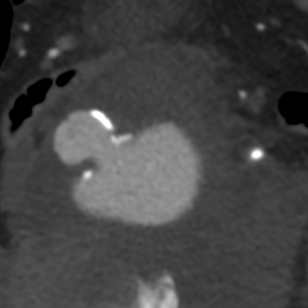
CT angiogram of the abdomen, axial slice.
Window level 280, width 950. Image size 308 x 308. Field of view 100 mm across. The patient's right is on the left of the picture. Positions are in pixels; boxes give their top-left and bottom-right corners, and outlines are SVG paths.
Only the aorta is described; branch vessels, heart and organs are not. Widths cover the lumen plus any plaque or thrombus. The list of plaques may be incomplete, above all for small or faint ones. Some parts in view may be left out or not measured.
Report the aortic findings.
[{"segment": "abdominal aorta", "location": "outline M149 48L174 50L197 60L212 73L224 92L230 110V163L222 198L197 225L172 237L151 239L142 246L76 241L57 235L41 225L26 204V164L76 110L90 80L104 66L124 54Z", "finding": "aneurysm", "size": "74 x 57 mm", "contrast-filled lumen": "outline M167 123L183 134L199 158L197 191L183 212L165 223H132L95 215L76 202L74 185L87 182L97 163H66L55 150L57 128L64 131L76 124L83 133L106 131L115 145L135 147L142 131Z", "non-calcified plaque or thrombus": "(x=152, y=88), around most of the circumference, near 40 HU", "calcified plaque": "(x=87, y=174), along the right posterior wall; (x=98, y=115), on the right anterior side"}]